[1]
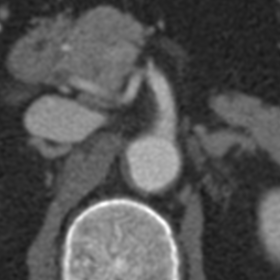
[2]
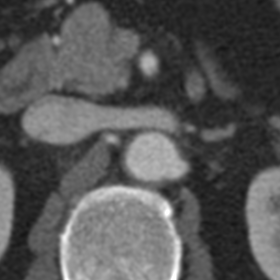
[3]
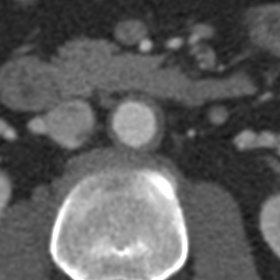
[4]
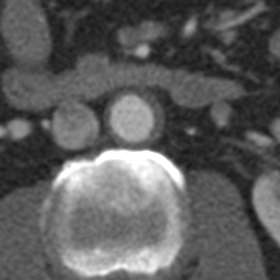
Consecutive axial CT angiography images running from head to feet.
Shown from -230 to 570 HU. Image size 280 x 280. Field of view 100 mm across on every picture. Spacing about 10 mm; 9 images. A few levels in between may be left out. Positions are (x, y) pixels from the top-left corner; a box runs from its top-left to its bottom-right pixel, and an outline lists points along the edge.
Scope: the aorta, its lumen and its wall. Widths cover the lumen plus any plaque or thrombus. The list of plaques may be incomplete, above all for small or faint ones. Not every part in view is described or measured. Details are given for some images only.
Image 4. Abdominal aorta outline (123, 90) (141, 90) (151, 98) (159, 112) (159, 130) (145, 144) (127, 144) (113, 136) (105, 126) (105, 108): wall thickening from plaque or thrombus, without a tight stenosis, diameter about 20 mm. Lumen: (131, 119), 65% of the cross-section. Non-calcified plaque or thrombus: (146, 98), on the left anterior side; (155, 129), on the left posterior side.
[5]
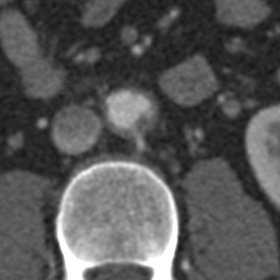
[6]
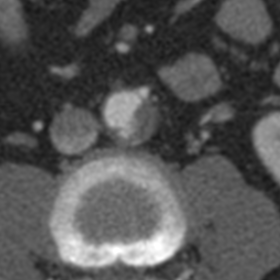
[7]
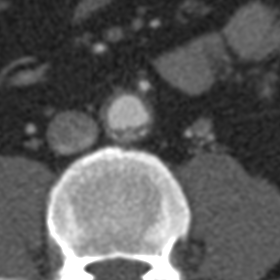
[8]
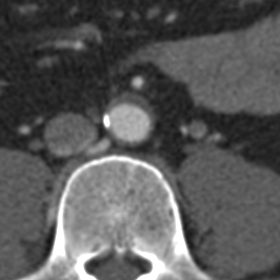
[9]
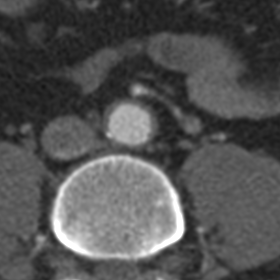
Image 9. Abdominal aorta outline (124, 96) (146, 102) (155, 117) (151, 134) (135, 146) (123, 144) (105, 134) (107, 109): single lumen, without aneurysm or stenosis, about 18 mm across. Lumen: (132, 126). Non-calcified plaque or thrombus: (140, 103), on the left anterior side.
Summary:
Wall thickening (plaque or thrombus) of the abdominal aorta, seen from images 3 to 4. Non-calcified plaque or thrombus.